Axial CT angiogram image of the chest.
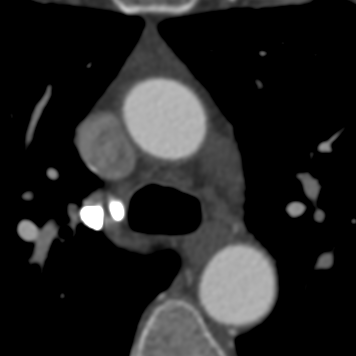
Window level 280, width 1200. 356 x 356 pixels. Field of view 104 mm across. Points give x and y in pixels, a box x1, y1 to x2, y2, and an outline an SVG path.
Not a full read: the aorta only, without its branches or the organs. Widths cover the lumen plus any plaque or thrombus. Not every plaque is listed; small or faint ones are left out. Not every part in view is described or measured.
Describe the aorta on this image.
Ascending aorta: x1=123 y1=78 x2=205 y2=158
- finding: normal
- size: measuring 26 by 22 mm
- contrast-filled lumen: near 520 HU
Descending thoracic aorta: x1=199 y1=244 x2=274 y2=323
- finding: normal
- size: diameter about 23 mm
- contrast-filled lumen: about 500 HU